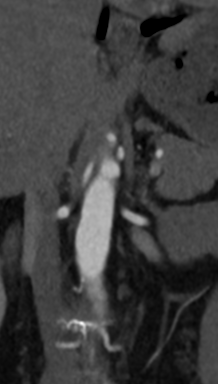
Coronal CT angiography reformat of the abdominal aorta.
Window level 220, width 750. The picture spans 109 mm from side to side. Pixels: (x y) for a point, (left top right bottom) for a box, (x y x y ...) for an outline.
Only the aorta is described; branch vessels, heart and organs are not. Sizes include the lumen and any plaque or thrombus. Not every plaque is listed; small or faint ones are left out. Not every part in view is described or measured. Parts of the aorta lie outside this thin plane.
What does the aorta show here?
Abdominal aorta outline (104 159 113 161 118 169 113 178 113 206 108 251 98 281 92 282 83 279 84 276 77 260 75 242 86 193 99 174): not aneurysmal, dissected or narrowed, up to about 16 mm wide on this picture.